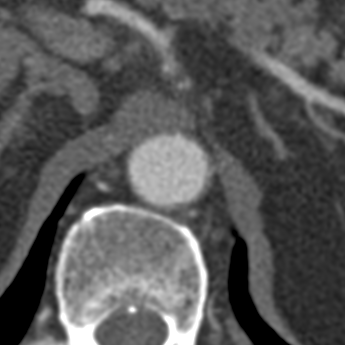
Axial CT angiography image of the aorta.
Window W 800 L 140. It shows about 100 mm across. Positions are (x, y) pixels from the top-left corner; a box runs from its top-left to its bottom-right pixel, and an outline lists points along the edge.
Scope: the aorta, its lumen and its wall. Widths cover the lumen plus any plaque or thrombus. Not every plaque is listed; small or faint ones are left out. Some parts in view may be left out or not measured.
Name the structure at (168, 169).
Patent lumen of the aorta.
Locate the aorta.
(129, 134)-(207, 207).
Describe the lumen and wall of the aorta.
Patent lumen: about 290 HU.
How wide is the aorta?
23 x 22 mm.
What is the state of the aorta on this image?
No aneurysm, dissection or stenosis.